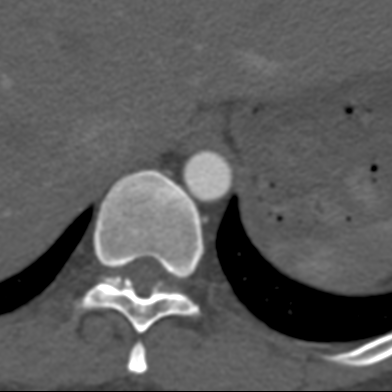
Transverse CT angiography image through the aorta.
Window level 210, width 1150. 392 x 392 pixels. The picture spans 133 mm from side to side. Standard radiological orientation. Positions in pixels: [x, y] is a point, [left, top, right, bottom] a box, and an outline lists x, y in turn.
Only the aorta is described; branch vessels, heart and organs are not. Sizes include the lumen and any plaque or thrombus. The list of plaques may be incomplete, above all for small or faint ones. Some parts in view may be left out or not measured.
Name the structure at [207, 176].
Contrast-filled lumen of the aorta.
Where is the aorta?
Outline [200, 152, 218, 154, 230, 168, 230, 186, 218, 198, 202, 200, 194, 196, 186, 184, 186, 164].
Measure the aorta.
Measuring 17 by 16 mm.
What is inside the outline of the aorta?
Contrast-filled lumen: about 450 HU.
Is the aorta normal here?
Unremarkable.